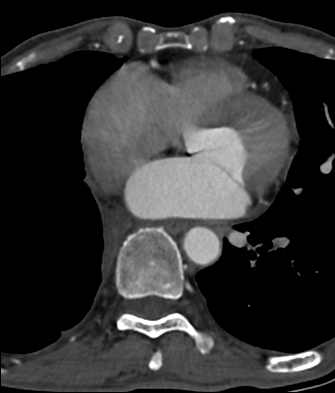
Axial CT angiogram image of the chest.
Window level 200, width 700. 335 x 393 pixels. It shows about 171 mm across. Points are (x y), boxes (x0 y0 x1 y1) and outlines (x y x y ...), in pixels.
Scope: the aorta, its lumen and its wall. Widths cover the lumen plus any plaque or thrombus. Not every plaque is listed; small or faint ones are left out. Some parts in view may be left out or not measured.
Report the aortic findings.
Descending thoracic aorta: outline (195 227 210 229 218 237 219 254 207 264 198 264 192 260 183 247 186 233)
- finding: no aneurysm, dissection or stenosis
- size: measuring 20 by 18 mm
- lumen: about 340 HU